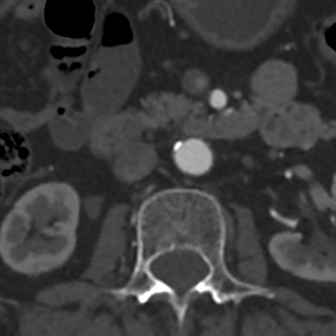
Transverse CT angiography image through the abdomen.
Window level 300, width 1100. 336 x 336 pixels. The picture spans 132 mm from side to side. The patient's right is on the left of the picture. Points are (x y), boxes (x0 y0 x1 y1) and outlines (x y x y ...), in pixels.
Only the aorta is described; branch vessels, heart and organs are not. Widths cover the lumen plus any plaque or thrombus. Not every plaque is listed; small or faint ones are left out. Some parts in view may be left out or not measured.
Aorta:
Abdominal aorta outline (186 140 202 140 211 151 211 165 203 173 188 173 177 165 174 145): not aneurysmal, dissected or narrowed, 16 x 13 mm. Contrast-filled lumen: about 480 HU. Wall calcification: (178 145), on the right anterior side.
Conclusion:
No aneurysm, dissection or stenosis here. Atherosclerosis, with calcified plaque.